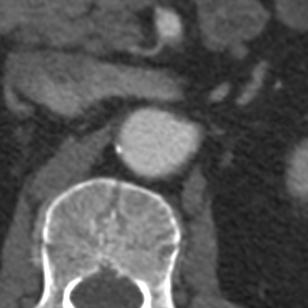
CT angiogram of the aorta, axial slice.
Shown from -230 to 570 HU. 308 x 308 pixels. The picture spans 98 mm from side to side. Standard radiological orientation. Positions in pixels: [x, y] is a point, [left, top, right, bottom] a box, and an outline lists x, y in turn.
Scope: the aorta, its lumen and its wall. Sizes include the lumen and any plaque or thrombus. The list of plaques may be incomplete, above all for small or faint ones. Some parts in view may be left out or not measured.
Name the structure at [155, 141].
Patent lumen of the aorta.
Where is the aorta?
Outline [137, 111, 166, 113, 194, 139, 194, 152, 184, 171, 166, 180, 148, 180, 118, 152, 116, 136].
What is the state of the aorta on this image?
Single lumen, without aneurysm or stenosis.
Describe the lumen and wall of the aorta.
Patent lumen: near 310 HU. Non-calcified plaque or thrombus: [180, 167], on the left posterior side, about 60 HU. Wall calcification: [119, 149], along the right wall.
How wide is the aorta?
25 x 21 mm.